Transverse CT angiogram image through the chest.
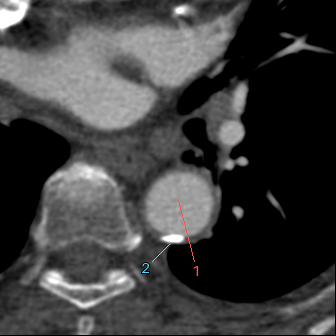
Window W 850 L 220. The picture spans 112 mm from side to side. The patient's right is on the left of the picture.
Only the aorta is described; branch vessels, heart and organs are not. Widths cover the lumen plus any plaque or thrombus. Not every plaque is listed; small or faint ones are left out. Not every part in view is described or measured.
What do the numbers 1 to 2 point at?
1. Lumen of the descending aorta.
2. Wall calcification in the descending aorta.
No aneurysm, dissection or stenosis here. Atherosclerosis, with calcified plaque.